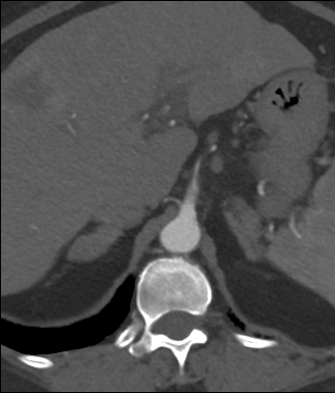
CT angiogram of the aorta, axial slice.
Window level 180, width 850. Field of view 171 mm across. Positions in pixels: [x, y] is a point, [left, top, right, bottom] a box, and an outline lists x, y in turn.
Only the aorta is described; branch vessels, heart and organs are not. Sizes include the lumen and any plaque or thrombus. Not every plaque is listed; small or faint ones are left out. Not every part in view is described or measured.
FINDINGS
Aorta [161, 210, 198, 251]: not aneurysmal, dissected or narrowed, about 18 mm wide, cut at a slant.
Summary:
No aneurysm, dissection or stenosis here.